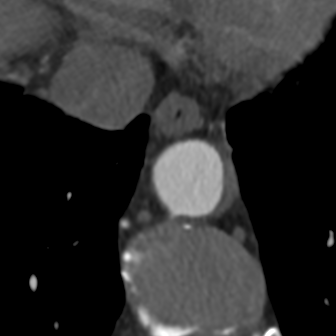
Transverse CT angiography image through the aorta.
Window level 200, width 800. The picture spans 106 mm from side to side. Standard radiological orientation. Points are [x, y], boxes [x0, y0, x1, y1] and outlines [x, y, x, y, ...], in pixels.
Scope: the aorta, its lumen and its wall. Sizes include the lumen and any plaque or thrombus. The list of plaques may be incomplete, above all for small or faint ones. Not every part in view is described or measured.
Findings:
Aorta [154, 141, 232, 214]: not aneurysmal, dissected or narrowed, 25 x 23 mm. Non-calcified wall material: outline [223, 165, 230, 171, 232, 190, 228, 201, 217, 208], on the left side, near 60 HU.
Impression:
No aneurysm, dissection or stenosis here. Atherosclerosis, with non-calcified plaque or thrombus.